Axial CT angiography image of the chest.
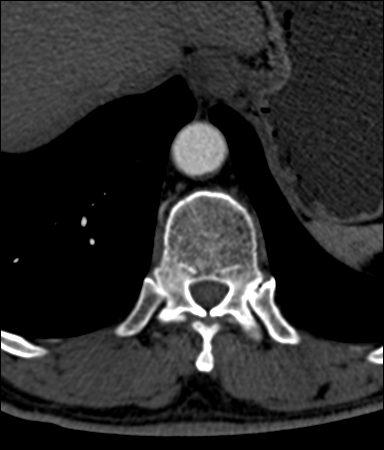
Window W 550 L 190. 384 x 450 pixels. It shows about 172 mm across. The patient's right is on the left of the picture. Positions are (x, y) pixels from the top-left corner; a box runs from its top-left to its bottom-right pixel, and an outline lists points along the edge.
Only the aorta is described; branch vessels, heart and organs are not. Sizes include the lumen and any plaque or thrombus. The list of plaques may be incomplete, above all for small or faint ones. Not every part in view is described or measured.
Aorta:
Descending aorta (174, 123)-(224, 180): not aneurysmal, dissected or narrowed, about 24 mm across. Patent lumen: near 280 HU. Non-calcified plaque or thrombus: outline (216, 168) (219, 168) (219, 172) (210, 179) (192, 179) (192, 176) (210, 173), along the posterior wall, about 30 HU.
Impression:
No aneurysm, dissection or stenosis here. Atherosclerosis, with non-calcified plaque or thrombus.